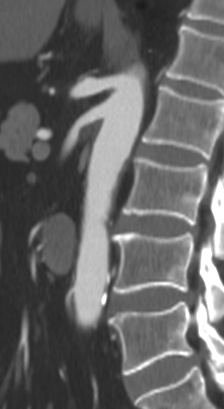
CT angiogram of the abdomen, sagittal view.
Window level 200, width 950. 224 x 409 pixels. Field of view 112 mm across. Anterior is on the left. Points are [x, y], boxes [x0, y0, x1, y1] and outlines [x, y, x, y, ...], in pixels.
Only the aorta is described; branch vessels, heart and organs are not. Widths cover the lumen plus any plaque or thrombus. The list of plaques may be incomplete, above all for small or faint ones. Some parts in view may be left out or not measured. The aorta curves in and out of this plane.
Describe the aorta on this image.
Aorta from the diaphragm to the abdominal part outline [128, 72, 138, 75, 142, 88, 139, 134, 116, 175, 116, 196, 109, 198, 114, 223, 107, 240, 106, 303, 93, 324, 79, 324, 70, 308, 69, 282, 77, 274, 72, 267, 81, 246, 77, 238, 90, 158, 104, 121, 104, 102, 114, 91, 109, 86, 111, 77]: not aneurysmal, dissected or narrowed, up to about 19 mm wide on this picture. Non-calcified plaque or thrombus: [72, 305]; outline [108, 212, 112, 213, 113, 222, 110, 234, 107, 234, 105, 226, 109, 223, 106, 218]. Calcified plaque: [103, 300].